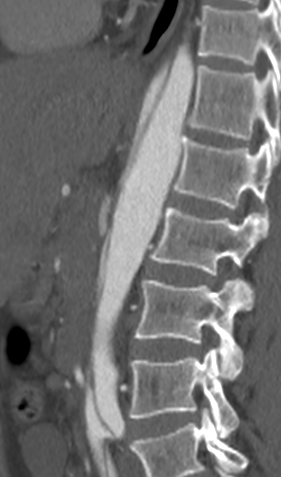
CT angiography of the abdomen, sagittal view.
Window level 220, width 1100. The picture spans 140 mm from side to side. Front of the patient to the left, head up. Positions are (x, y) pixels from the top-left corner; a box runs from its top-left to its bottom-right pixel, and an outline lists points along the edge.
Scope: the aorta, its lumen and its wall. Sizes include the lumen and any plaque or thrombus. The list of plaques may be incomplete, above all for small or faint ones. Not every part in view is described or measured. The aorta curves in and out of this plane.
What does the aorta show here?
Aorta from the diaphragm to the abdominal part outline (180, 47) (186, 47) (193, 71) (181, 131) (183, 150) (162, 214) (109, 338) (124, 428) (123, 432) (88, 430) (85, 405) (101, 253) (112, 227) (144, 98) (152, 80): dissected, with a true and a false lumen, up to about 24 mm wide on this picture. True lumen: (93, 418); (128, 170); (152, 97). False lumen: outline (180, 47) (186, 48) (193, 71) (181, 126) (183, 148) (161, 216) (108, 340) (117, 373) (116, 401) (124, 423) (122, 432) (112, 432) (92, 399) (92, 362) (99, 334) (96, 313) (103, 299) (100, 279) (111, 254) (121, 191) (139, 159), about 490 HU.